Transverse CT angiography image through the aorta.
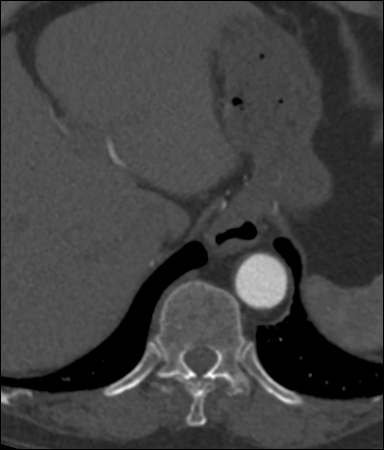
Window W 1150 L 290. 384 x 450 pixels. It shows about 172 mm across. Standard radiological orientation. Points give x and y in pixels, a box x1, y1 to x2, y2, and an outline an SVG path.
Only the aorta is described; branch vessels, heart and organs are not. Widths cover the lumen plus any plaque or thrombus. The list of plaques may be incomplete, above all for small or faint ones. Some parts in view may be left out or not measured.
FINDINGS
Aorta outline M253 254L274 257L284 267L287 276L284 296L269 308H255L236 292L237 270L242 262Z: not aneurysmal, dissected or narrowed, diameter about 24 mm.
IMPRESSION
No aneurysm, dissection or stenosis here.